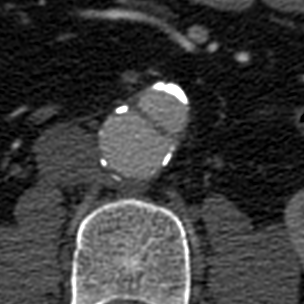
CT angiogram of the abdomen, axial slice.
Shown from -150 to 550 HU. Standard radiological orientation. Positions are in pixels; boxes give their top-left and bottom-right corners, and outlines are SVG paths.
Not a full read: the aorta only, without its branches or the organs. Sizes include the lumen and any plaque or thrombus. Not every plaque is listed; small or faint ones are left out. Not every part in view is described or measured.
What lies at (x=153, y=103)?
True lumen of the abdominal aorta.
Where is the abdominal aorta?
Outline M152 79H166L178 84L185 96L187 119L173 137L176 146L169 160L152 175L143 179H115L98 162L101 125L110 107L138 100Z.
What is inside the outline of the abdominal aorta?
True lumen: outline M147 89L157 93L166 91L180 102V107L187 112L180 131L149 117L138 106L140 95Z, on the left anterior side, near 190 HU. False lumen: (x=132, y=153), on the right posterior side, near 190 HU. Calcified plaque: (x=103, y=162), on the right posterior side; (x=116, y=177), along the right posterior wall; (x=122, y=109), on the right anterior side; (x=166, y=159), along the left posterior wall; (x=179, y=93), along the left anterior wall.
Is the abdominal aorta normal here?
Dissection, with two lumens.